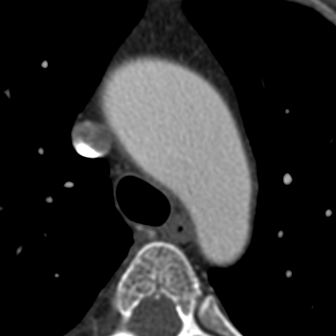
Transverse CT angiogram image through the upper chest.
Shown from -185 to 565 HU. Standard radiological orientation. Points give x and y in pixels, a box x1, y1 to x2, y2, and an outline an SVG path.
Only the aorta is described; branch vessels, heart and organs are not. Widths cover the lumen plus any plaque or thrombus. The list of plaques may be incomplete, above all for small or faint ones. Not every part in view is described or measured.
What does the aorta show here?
Aortic arch: outline M136 60H165L194 72L214 88L234 123L249 170L251 192L247 237L241 251L228 262H215L207 258L199 244L197 227L183 201L132 158L107 121L103 109L107 81L118 68Z
- finding: aneurysmal dilatation